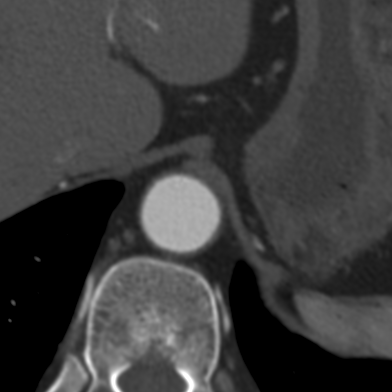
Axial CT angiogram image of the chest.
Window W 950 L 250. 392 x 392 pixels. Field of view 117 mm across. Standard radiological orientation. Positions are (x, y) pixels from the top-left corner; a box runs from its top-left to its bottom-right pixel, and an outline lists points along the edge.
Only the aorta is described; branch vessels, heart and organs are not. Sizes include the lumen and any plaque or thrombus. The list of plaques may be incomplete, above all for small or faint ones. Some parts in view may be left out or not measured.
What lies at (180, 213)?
Contrast-filled lumen of the descending thoracic aorta.
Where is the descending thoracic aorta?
(143, 175)-(220, 251).
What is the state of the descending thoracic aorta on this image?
Not aneurysmal, dissected or narrowed.
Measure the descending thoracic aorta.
About 23 mm across.
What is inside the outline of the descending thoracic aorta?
Contrast-filled lumen: near 410 HU.